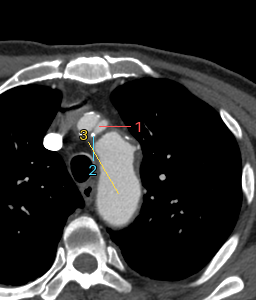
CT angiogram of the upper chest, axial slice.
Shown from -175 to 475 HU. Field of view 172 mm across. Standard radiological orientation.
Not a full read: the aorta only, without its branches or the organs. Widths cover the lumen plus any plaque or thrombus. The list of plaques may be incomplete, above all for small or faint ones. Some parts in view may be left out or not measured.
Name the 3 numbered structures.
1. Branch artery.
2. Branch artery.
3. Patent lumen of the aortic arch.
Non-enhancing wall thickening in part of the aortic arch.